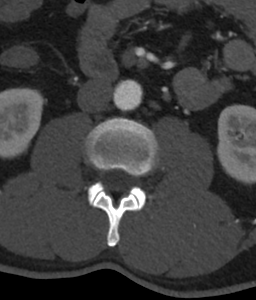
CT angiogram of the abdomen, axial slice.
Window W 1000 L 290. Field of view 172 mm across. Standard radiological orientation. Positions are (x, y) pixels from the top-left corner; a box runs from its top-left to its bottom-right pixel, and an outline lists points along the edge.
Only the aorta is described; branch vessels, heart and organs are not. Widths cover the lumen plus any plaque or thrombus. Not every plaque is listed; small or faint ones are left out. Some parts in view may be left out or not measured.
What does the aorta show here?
Abdominal aorta (114, 81)-(140, 109): not aneurysmal, dissected or narrowed, measuring 20 by 18 mm. Contrast-filled lumen: about 420 HU.